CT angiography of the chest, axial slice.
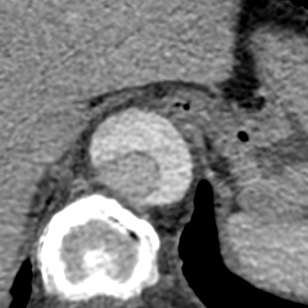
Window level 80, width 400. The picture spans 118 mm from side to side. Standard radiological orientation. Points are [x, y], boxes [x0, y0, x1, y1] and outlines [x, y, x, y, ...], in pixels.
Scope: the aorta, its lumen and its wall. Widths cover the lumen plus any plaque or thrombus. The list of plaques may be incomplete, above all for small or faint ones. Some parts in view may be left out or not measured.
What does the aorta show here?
Descending aorta [90, 110, 191, 204]: dissected, with a true and a false lumen, about 34 mm wide, cut at a slant. True lumen: outline [117, 153, 123, 153, 124, 158, 134, 153, 152, 160, 156, 173, 154, 187, 148, 186, 145, 194, 133, 192, 128, 195, 105, 184, 100, 179, 101, 171, 108, 170, 108, 164, 113, 165, 110, 171, 118, 170], on the right posterior side. False lumen: [143, 133], nearly circumferential, about 190 HU.